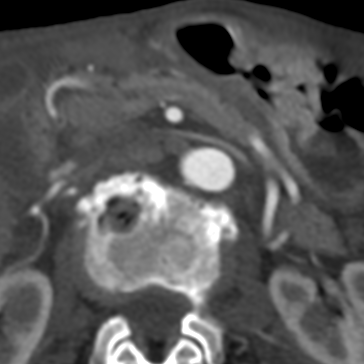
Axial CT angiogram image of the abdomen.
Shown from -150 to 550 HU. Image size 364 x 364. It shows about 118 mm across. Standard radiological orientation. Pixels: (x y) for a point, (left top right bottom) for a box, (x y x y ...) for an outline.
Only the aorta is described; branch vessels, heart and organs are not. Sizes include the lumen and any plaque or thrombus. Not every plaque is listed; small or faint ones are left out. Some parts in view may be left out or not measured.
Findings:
Abdominal aorta (185 151 231 189): no aneurysm, dissection or stenosis, short axis about 13 mm (oblique cut).
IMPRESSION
No aneurysm, dissection or stenosis here.